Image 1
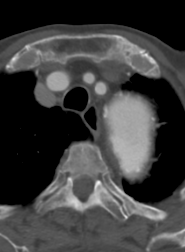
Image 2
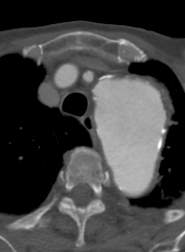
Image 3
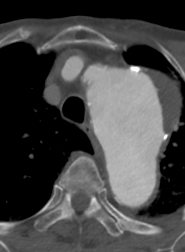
Consecutive axial CT angiogram images running from head to feet.
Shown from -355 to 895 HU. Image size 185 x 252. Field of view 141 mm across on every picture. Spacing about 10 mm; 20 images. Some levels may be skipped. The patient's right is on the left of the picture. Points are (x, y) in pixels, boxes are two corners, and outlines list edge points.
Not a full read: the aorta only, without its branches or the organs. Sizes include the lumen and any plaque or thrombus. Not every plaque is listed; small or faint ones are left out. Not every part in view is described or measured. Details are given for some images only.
Image 1. Aortic arch (103, 93)-(155, 179): aneurysm, about 40 mm wide, cut at a slant. Patent lumen: (130, 128). Non-calcified wall material: (108, 147), on the right posterior side; (152, 149), on the left posterior side.
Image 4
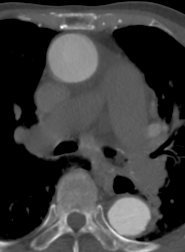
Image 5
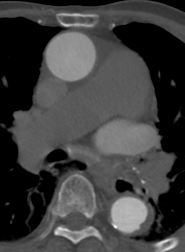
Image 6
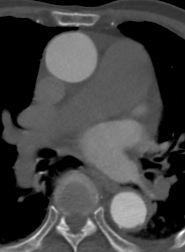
Image 4. Ascending aorta (49, 34)-(97, 82): borderline in width, below aneurysm size; no dissection or stenosis, about 38 mm across. Descending aorta (107, 197)-(152, 235): mild dilatation, diameter about 32 mm. Non-calcified wall material: (149, 225), on the left posterior side.
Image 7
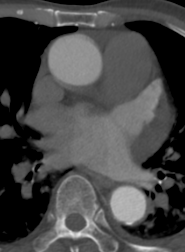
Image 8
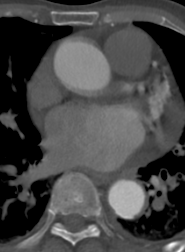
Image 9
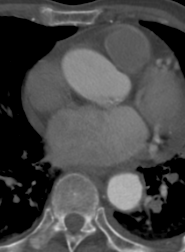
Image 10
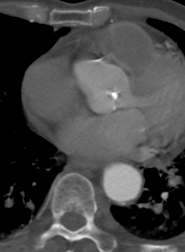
Image 9. Proximal ascending aorta (63, 49)-(130, 105): no aneurysm, dissection or stenosis, about 34 mm wide, cut at a slant. Descending aorta (107, 172)-(145, 209): single lumen, without aneurysm or stenosis, about 30 mm across.
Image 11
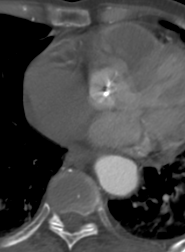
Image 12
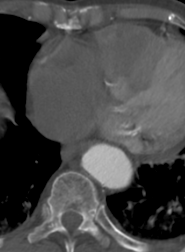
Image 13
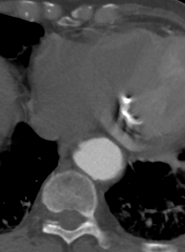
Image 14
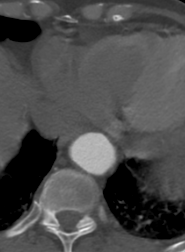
Image 11. Descending aorta (94, 156)-(137, 195): not aneurysmal, dissected or narrowed, about 30 mm wide, cut at a slant.
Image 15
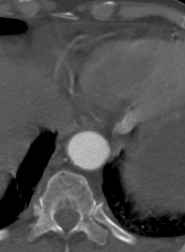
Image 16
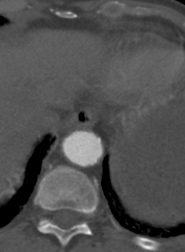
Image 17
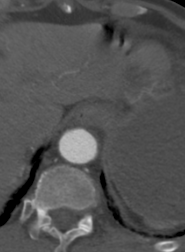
Image 16. Aorta (63, 131)-(102, 165): wider than usual, measuring 31 by 27 mm.
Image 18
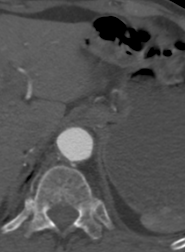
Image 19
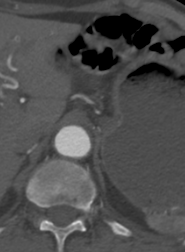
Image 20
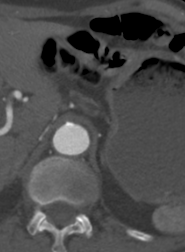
Image 20. Abdominal aorta (53, 122)-(89, 155): mildly dilated, diameter about 27 mm. Patent lumen: (70, 143). Calcified plaque: (68, 124), on the anterior side.
Conclusion:
Aneurysm of the aortic arch, seen from images 1 to 3, widest on image 3 (short axis about 71 mm). Mild dilatation of the ascending aorta, descending aorta and abdominal aorta, seen from images 4 to 20. Calcified and non-calcified wall material.